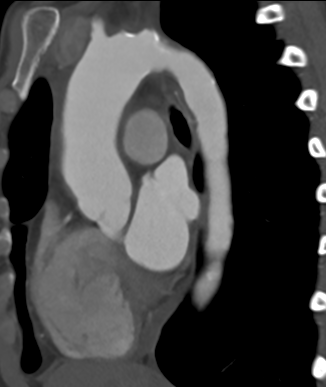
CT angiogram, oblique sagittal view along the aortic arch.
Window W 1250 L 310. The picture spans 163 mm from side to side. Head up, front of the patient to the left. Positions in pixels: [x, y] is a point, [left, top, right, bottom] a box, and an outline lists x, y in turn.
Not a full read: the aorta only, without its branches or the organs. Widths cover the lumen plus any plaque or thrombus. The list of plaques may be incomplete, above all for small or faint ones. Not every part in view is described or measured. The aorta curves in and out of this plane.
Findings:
Aorta from the ascending part to the descending thoracic part outline [126, 28, 158, 30, 172, 51, 192, 57, 214, 80, 225, 127, 229, 241, 223, 250, 210, 246, 212, 183, 200, 123, 167, 66, 152, 67, 139, 80, 115, 122, 113, 146, 129, 188, 83, 195, 67, 182, 64, 114, 70, 81, 92, 37, 114, 37]: no aneurysm, dissection or stenosis, up to about 30 mm wide on this picture. Wall calcification: [129, 35]; [156, 38].
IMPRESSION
No aneurysm, dissection or stenosis here. Atherosclerosis, with calcified plaque.